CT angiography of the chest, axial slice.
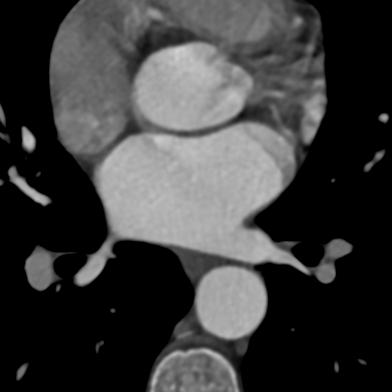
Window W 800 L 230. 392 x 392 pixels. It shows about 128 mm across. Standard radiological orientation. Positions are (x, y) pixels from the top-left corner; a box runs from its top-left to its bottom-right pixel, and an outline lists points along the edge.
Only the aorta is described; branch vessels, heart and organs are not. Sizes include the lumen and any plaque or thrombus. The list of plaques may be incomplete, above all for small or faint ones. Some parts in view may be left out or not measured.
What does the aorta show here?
Proximal ascending aorta (134, 45)-(251, 130): no aneurysm, dissection or stenosis, about 28 mm wide, cut at a slant.
Descending aorta (197, 266)-(265, 339): single lumen, without aneurysm or stenosis, diameter about 23 mm. Patent lumen: about 360 HU.